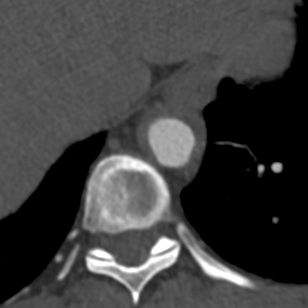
Transverse CT angiography image through the chest.
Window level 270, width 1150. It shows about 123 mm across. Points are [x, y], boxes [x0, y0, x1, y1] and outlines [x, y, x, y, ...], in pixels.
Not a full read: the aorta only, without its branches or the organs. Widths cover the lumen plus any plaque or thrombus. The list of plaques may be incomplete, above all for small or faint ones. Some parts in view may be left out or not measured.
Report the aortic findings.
Descending thoracic aorta outline [161, 102, 188, 105, 202, 121, 203, 151, 200, 158, 187, 168, 162, 167, 149, 160, 139, 145, 139, 124, 142, 118, 149, 109]: non-enhancing thickening of the wall, diameter about 27 mm. Contrast-filled lumen: outline [166, 117, 181, 120, 188, 125, 195, 141, 188, 160, 177, 167, 159, 163, 147, 137, 149, 126, 156, 119], 50% of the cross-section. Wall thickening: [177, 111], nearly circumferential.